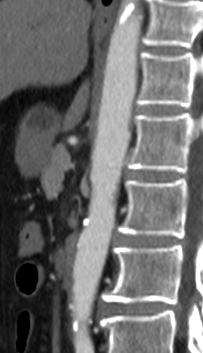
Sagittal CT angiogram reformat of the abdominal aorta.
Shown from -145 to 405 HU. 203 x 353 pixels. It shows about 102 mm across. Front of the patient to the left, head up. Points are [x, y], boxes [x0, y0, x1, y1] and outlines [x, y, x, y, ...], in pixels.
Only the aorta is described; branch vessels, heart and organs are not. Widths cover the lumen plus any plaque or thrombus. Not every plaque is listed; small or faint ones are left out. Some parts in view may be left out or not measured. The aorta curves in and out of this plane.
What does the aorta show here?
Aorta from the descending thoracic part to the abdominal part outline [123, 5, 134, 5, 138, 18, 134, 93, 127, 125, 129, 137, 116, 189, 111, 194, 114, 212, 103, 264, 90, 305, 83, 305, 73, 290, 74, 262, 84, 221, 90, 215, 94, 190, 91, 178, 93, 151, 99, 131, 107, 58]: not aneurysmal, dissected or narrowed, up to about 16 mm wide on this picture. Calcified plaque: [85, 222]; [130, 7].